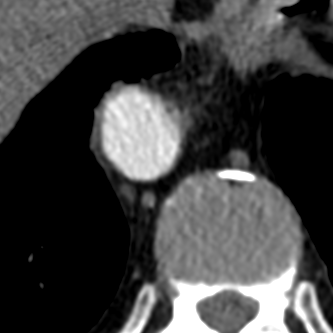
CT angiography of the chest, axial slice.
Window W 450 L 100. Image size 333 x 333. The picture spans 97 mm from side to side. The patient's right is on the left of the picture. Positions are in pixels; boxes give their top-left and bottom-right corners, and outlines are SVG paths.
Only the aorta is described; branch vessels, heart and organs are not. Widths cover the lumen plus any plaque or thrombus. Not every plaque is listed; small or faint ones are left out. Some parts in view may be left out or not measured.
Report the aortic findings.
Descending thoracic aorta x1=104 y1=90 x2=176 y2=179: single lumen, without aneurysm or stenosis, about 21 mm wide, cut at a slant.